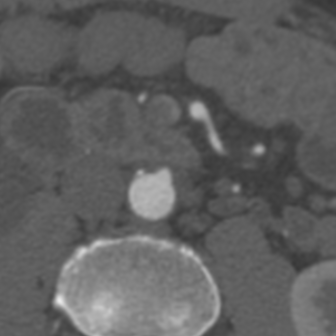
CT angiogram of the abdomen, axial slice.
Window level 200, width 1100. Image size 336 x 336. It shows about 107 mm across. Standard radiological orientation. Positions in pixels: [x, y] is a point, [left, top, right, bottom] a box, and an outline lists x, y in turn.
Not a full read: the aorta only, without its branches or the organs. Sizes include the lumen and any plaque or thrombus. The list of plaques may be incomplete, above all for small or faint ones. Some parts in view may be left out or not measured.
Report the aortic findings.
Abdominal aorta [130, 173, 173, 217]: no aneurysm, dissection or stenosis, measuring 15 by 14 mm. Contrast-filled lumen: near 400 HU.